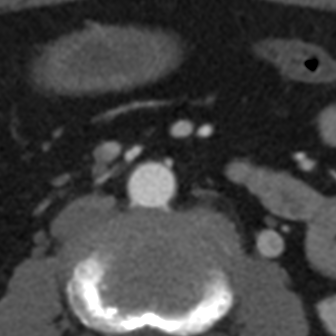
Axial CT angiography image of the abdomen.
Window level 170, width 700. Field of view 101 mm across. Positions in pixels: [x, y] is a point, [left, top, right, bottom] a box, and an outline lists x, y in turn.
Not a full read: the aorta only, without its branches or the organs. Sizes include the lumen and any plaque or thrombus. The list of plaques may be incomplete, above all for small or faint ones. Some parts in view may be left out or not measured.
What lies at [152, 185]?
Patent lumen of the abdominal aorta.
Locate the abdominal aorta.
[130, 162, 174, 206].
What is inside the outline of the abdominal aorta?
Patent lumen: near 320 HU.
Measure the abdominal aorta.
Diameter about 14 mm.
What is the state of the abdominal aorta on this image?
Not aneurysmal, dissected or narrowed.